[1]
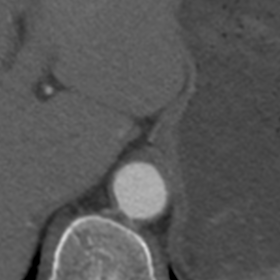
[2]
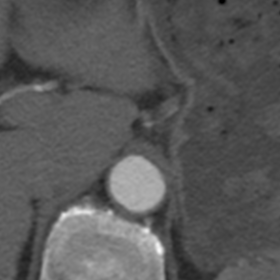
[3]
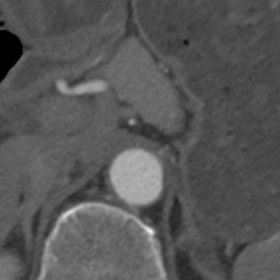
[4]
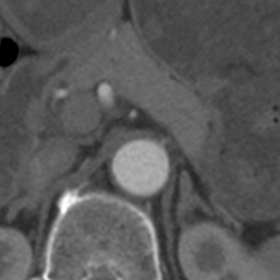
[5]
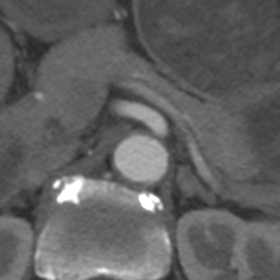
Axial CT angiogram series of the aorta from top to bottom.
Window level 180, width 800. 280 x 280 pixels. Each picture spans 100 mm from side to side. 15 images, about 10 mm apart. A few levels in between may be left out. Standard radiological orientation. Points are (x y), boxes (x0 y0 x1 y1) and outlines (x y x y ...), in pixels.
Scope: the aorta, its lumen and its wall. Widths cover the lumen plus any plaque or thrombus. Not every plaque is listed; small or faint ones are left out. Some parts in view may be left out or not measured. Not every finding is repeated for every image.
Image 3. Abdominal aorta (112 151 160 203): no aneurysm, dissection or stenosis, about 19 mm across.
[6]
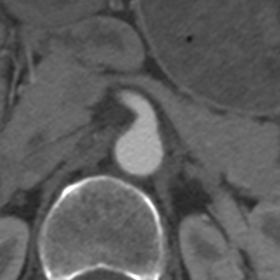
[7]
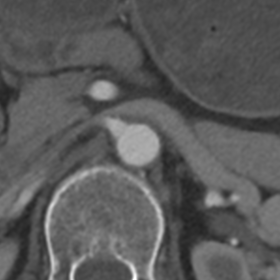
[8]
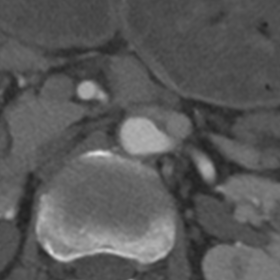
Image 8. Abdominal aorta (123 119 154 152): not aneurysmal, dissected or narrowed, 13 x 11 mm.
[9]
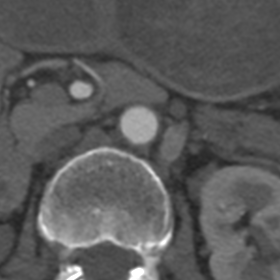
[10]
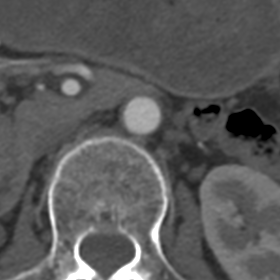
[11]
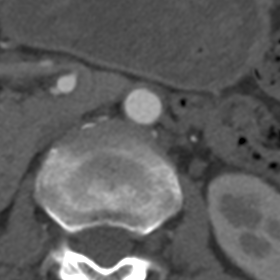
Image 11. Abdominal aorta (127 91 158 120): no aneurysm, dissection or stenosis, measuring 12 by 11 mm.
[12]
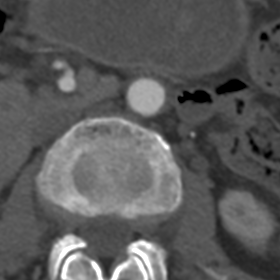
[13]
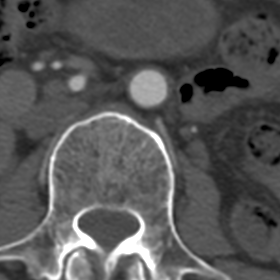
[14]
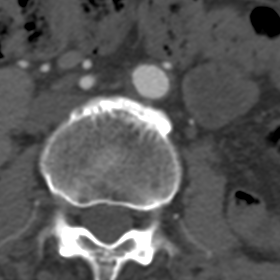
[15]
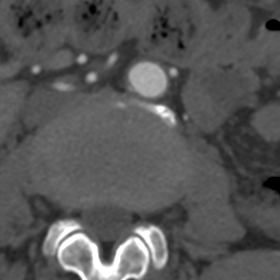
Image 13. Abdominal aorta (132 72 165 103): single lumen, without aneurysm or stenosis, measuring 12 by 11 mm.
Impression:
No aneurysm, dissection or stenosis on these images.